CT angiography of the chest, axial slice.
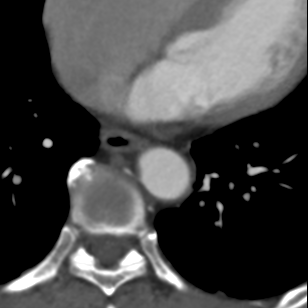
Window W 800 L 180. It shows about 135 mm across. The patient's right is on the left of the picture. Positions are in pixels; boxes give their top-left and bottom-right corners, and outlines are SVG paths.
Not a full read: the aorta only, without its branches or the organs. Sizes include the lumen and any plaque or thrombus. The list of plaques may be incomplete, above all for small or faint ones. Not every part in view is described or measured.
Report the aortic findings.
Descending aorta x1=141 y1=149 x2=187 y2=197: not aneurysmal, dissected or narrowed, short axis about 20 mm (oblique cut). Contrast-filled lumen: near 330 HU.